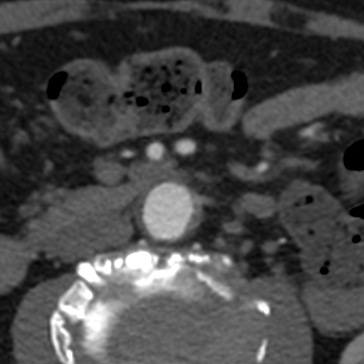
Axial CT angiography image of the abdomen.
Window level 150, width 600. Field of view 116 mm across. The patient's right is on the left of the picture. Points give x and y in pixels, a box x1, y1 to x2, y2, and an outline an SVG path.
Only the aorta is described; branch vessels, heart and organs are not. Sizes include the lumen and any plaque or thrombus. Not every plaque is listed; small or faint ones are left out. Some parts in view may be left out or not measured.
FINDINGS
Abdominal aorta x1=144 y1=183 x2=192 y2=237: not aneurysmal, dissected or narrowed, 18 x 15 mm.
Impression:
No aneurysm, dissection or stenosis here.